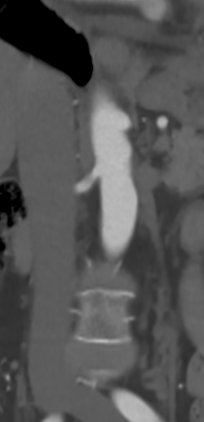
CT angiogram of the abdomen, coronal view.
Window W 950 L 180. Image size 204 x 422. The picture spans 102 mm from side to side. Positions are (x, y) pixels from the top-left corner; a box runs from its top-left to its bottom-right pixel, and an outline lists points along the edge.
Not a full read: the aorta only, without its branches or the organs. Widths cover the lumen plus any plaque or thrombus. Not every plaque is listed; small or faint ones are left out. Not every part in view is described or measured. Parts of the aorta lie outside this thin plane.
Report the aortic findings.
Abdominal aorta (94, 105)-(136, 249): not aneurysmal, dissected or narrowed, only partly in this plane.